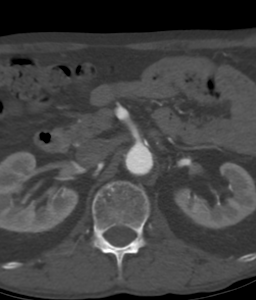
CT angiography of the abdomen, axial slice.
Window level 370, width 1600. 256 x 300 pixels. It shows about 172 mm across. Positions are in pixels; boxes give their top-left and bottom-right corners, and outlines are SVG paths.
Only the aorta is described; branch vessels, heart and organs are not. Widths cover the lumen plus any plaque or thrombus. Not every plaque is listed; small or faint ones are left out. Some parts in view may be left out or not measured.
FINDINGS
Abdominal aorta x1=125 y1=142 x2=152 y2=174: no aneurysm, dissection or stenosis, 22 x 19 mm.
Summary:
No aneurysm, dissection or stenosis here.